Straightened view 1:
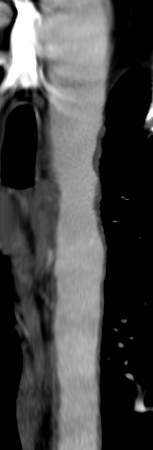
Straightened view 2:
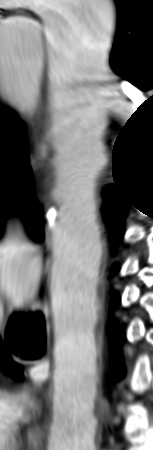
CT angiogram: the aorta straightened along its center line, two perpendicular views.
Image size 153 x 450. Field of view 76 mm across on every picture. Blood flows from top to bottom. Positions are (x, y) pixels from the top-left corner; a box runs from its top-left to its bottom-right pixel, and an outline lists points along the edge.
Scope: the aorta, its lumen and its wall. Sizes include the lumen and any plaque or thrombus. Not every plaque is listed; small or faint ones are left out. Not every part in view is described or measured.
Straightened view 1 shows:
[{"segment": "aorta from the ascending part to the descending thoracic part", "location": "(39, 0)-(110, 449)", "finding": "not aneurysmal, dissected or narrowed", "size": "up to about 33 mm wide on this picture", "non-calcified wall material": "(55, 417); (95, 161); (96, 205)"}]
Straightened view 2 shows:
[{"segment": "aorta from the ascending part to the descending thoracic part", "location": "outline (32, 0) (108, 0) (113, 16) (106, 64) (122, 91) (100, 135) (106, 160) (95, 176) (94, 198) (106, 242) (100, 248) (100, 449) (48, 449) (55, 336) (46, 214) (55, 216) (42, 189) (42, 141) (36, 155) (30, 144) (32, 134) (43, 138) (53, 114) (47, 27) (39, 12) (22, 6)", "finding": "single lumen, without aneurysm or stenosis", "size": "up to about 32 mm wide on this picture", "non-calcified wall material": "(45, 166); (98, 327)"}]
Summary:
No aneurysm, dissection or stenosis here. Atherosclerosis, with non-calcified plaque or thrombus.